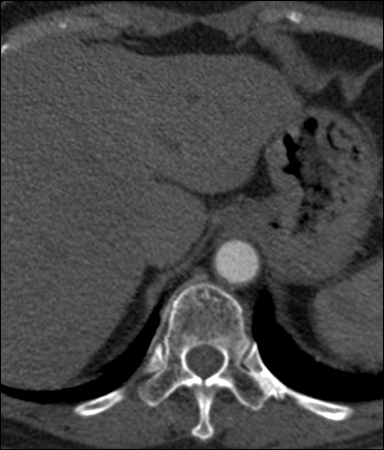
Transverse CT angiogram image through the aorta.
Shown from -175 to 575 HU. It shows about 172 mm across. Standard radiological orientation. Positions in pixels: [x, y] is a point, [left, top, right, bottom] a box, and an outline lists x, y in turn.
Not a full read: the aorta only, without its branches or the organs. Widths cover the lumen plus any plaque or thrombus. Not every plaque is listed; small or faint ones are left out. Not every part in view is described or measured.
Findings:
Aorta [213, 242, 255, 285]: not aneurysmal, dissected or narrowed, diameter about 20 mm. Lumen: [236, 262].
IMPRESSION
No aneurysm, dissection or stenosis here.